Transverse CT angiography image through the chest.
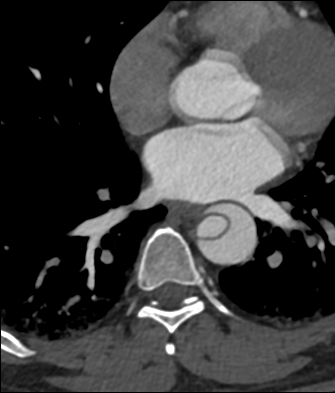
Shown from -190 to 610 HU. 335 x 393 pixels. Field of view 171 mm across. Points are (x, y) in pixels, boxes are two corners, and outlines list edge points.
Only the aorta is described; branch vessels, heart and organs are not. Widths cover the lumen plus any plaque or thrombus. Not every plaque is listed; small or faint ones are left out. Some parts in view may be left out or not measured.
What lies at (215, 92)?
Lumen of the proximal ascending aorta.
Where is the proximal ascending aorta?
(170, 60)-(260, 118).
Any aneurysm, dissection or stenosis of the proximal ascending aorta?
Single lumen, without aneurysm or stenosis.
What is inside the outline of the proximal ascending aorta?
Lumen: about 390 HU.
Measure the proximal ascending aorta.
Short axis about 29 mm (oblique cut).
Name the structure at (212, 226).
True lumen of the descending thoracic aorta.
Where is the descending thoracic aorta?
(198, 204)-(254, 262).
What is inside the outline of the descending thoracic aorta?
True lumen: outline (208, 216) (222, 217) (226, 221) (226, 227) (215, 236) (199, 236) (199, 224), on the right anterior side, near 350 HU. False lumen: (236, 244), about 330 HU.
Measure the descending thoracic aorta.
31 x 29 mm.
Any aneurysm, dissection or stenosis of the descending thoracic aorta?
Dissection.
The ascending aorta is spared here and on the rest of the scan: Stanford type B.